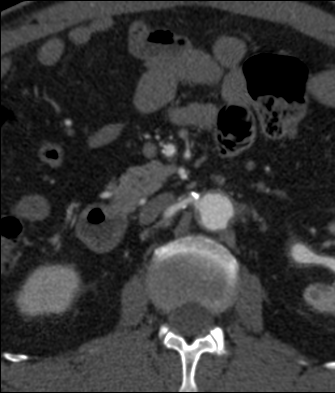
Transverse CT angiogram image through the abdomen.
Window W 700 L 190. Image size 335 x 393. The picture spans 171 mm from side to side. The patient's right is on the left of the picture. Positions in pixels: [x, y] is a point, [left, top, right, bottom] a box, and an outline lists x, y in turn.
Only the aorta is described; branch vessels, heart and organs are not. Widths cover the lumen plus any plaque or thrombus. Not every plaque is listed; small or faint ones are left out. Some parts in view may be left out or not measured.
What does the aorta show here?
Abdominal aorta [193, 190, 233, 231]: not aneurysmal, dissected or narrowed, about 22 mm across. Lumen: [214, 209], about 300 HU. Non-calcified wall material: [197, 215], on the right posterior side. Wall calcification: [195, 195], on the right anterior side.